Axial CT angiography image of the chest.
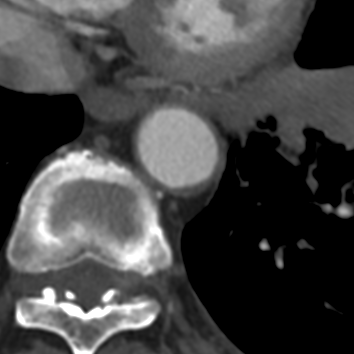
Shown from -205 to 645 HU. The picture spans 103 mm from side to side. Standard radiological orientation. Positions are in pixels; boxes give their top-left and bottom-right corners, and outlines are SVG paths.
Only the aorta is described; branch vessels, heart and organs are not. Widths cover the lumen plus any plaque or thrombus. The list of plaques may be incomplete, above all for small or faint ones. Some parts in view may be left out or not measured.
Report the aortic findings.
Descending aorta outline M160 109H185L195 114L225 142V165L201 189L173 191L141 161L138 135L143 123Z: single lumen, without aneurysm or stenosis, 27 x 22 mm. Patent lumen: about 340 HU. Non-calcified plaque or thrombus: outline M218 137L225 142V165L216 174L213 171Z, on the left side.